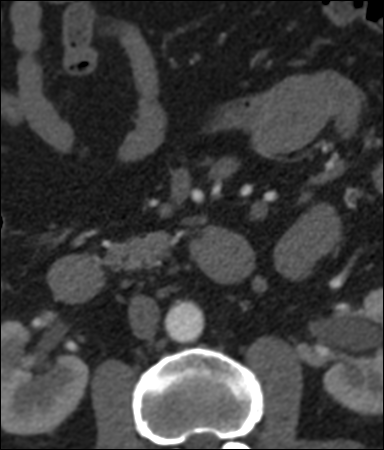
Transverse CT angiography image through the abdomen.
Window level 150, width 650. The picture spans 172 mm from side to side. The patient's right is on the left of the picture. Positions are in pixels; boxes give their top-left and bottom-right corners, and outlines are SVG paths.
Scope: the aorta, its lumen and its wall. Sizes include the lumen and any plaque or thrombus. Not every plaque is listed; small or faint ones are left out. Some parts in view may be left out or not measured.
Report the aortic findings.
Abdominal aorta x1=167 y1=303 x2=201 y2=341: not aneurysmal, dissected or narrowed, 18 x 16 mm. Contrast-filled lumen: near 250 HU.